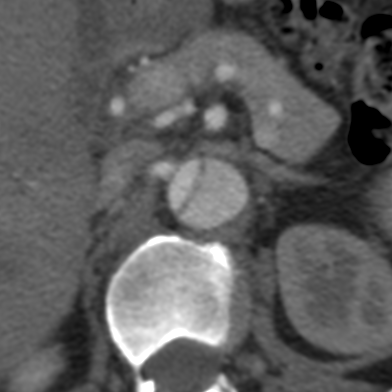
Transverse CT angiography image through the abdomen.
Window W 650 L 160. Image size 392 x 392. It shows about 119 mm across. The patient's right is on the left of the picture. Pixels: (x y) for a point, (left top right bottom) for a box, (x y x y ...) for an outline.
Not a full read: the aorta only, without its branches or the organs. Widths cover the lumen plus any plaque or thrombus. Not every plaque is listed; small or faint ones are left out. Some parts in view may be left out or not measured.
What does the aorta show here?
Abdominal aorta outline (189 161 219 161 243 181 245 202 230 219 216 226 194 226 171 205 169 186 174 172): dissection, 23 x 20 mm. True lumen: outline (189 161 199 162 198 178 192 186 194 193 179 208 174 208 169 186 180 166), on the right side, near 270 HU. False lumen: outline (208 161 227 165 243 181 245 201 234 215 216 226 194 226 182 215 202 184), along the left posterior wall, about 220 HU.